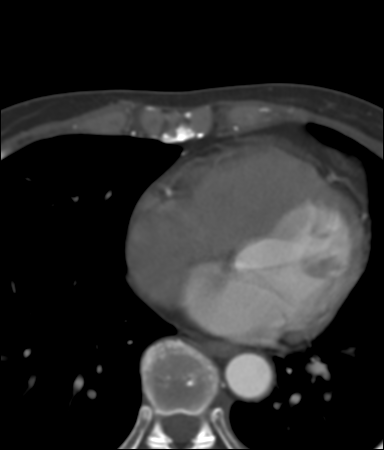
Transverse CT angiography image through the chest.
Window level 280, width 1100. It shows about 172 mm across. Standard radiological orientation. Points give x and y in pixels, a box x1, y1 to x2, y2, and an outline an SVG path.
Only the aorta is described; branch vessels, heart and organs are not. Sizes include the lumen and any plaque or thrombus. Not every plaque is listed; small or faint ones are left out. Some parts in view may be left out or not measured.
Findings:
Descending thoracic aorta x1=225 y1=354 x2=270 y2=398: normal, about 20 mm across.
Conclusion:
Normal aorta here.